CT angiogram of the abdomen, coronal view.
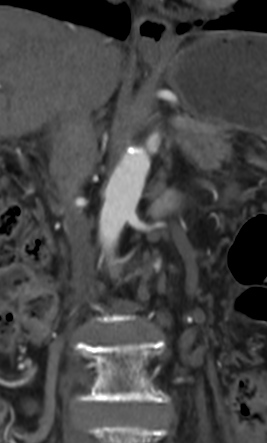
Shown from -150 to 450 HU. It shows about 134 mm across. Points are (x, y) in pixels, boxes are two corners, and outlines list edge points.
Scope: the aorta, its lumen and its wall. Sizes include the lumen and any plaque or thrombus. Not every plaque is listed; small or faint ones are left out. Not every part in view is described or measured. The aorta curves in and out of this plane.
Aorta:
Abdominal aorta outline (127, 148) (143, 148) (149, 166) (143, 176) (141, 191) (134, 206) (134, 219) (127, 219) (122, 223) (113, 242) (104, 242) (101, 215) (106, 203) (107, 185) (125, 156): single lumen, without aneurysm or stenosis, up to about 16 mm wide on this picture. Calcified plaque: (131, 150).
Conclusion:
No aneurysm, dissection or stenosis here. Atherosclerosis, with aortic wall calcification.